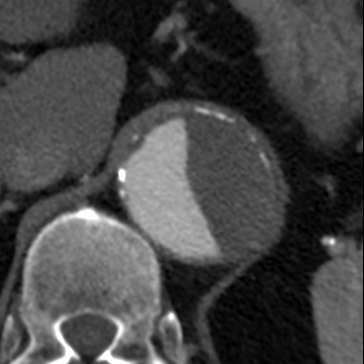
Transverse CT angiography image through the aorta.
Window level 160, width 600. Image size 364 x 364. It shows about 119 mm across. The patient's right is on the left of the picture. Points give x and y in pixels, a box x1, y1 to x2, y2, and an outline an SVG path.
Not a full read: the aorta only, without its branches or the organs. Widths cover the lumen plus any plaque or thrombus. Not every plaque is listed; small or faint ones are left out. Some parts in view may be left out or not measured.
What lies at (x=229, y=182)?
Non-calcified plaque or thrombus in the aorta.
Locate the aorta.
x1=117 y1=105 x2=273 y2=255.
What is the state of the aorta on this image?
Aneurysm.
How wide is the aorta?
51 x 48 mm.
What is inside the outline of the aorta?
Contrast-filled lumen: (x=160, y=196), on the right side. Non-calcified plaque or thrombus: outline M181 107L220 120L226 113L233 115L246 126L250 142L259 140L255 153L273 169V202L265 222L246 243L226 253H217L207 220L188 187L184 122L174 119L156 127L143 136L139 149H133L154 120Z, along the left wall. Calcified plaque: (x=121, y=174), on the right side.